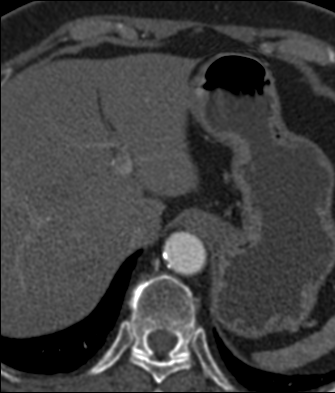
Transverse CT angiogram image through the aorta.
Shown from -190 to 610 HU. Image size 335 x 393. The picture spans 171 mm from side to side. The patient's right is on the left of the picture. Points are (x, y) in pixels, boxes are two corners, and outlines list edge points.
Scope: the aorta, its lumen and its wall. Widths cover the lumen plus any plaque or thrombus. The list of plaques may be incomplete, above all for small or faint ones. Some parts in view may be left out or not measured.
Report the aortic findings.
Aorta (161, 232)-(205, 273): not aneurysmal, dissected or narrowed, measuring 22 by 21 mm. Calcified plaque: (165, 255), along the right wall.